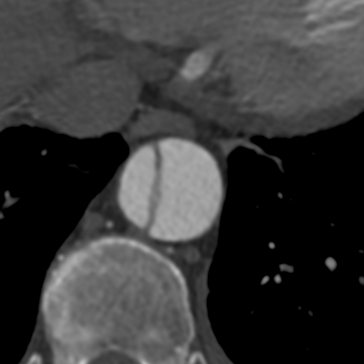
CT angiography of the chest, axial slice.
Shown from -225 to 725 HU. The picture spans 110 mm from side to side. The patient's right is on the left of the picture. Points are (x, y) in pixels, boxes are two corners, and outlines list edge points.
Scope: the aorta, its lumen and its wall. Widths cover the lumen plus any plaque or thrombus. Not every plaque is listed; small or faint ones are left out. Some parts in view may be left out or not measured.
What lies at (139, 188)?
True lumen of the descending aorta.
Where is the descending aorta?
Outline (163, 139) (192, 141) (215, 160) (219, 171) (221, 198) (217, 213) (210, 225) (192, 238) (154, 238) (120, 207) (120, 177) (127, 162) (143, 146).
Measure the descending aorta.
Diameter about 31 mm.
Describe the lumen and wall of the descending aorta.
True lumen: outline (143, 146) (151, 146) (155, 151) (155, 169) (163, 172) (163, 178) (152, 218) (145, 227) (139, 227) (120, 206) (120, 178) (127, 162), on the right side, near 380 HU. False lumen: (189, 195), along the left wall, near 370 HU.
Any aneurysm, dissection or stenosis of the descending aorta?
Dissection, with two lumens.